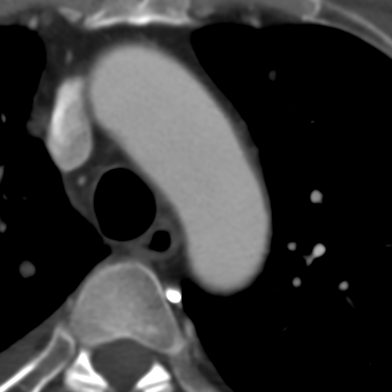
Transverse CT angiography image through the upper chest.
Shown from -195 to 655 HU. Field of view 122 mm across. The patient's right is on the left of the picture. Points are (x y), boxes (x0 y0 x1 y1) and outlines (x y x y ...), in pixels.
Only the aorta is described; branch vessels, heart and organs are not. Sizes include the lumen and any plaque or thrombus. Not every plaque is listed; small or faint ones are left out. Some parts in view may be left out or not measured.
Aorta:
Aortic arch outline (119 49 154 51 173 62 204 91 228 123 258 186 264 211 264 240 258 261 236 283 207 281 198 272 190 251 188 227 177 205 127 149 123 138 97 117 93 100 95 73 101 62): single lumen, without aneurysm or stenosis, seen along its length, about 29 mm in width. Patent lumen: about 320 HU.
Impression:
No aneurysm, dissection or stenosis here.